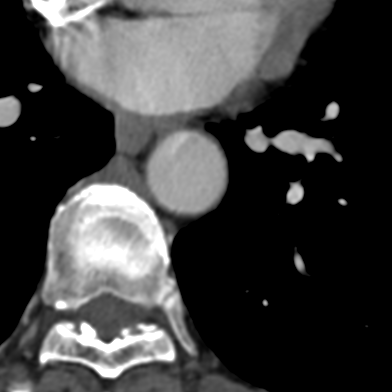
Axial CT angiogram image of the chest.
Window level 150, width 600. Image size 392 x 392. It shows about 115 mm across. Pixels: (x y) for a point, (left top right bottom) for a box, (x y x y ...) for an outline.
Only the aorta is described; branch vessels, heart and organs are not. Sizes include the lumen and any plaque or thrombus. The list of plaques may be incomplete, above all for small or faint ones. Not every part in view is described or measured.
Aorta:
Descending aorta (150 132 222 211): single lumen, without aneurysm or stenosis, measuring 23 by 21 mm.
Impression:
No aneurysm, dissection or stenosis here.